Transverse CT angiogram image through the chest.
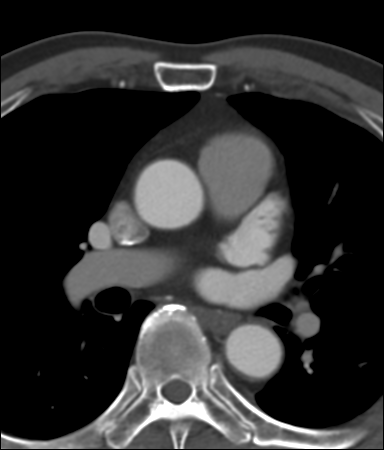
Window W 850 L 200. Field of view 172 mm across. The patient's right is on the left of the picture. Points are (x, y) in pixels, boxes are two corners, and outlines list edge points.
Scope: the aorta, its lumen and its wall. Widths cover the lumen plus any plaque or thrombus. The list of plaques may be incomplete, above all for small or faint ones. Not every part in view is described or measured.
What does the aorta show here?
Ascending aorta outline (157, 161) (178, 161) (186, 165) (200, 183) (203, 204) (200, 212) (188, 224) (172, 228) (156, 227) (138, 215) (135, 206) (137, 181) (141, 173): single lumen, without aneurysm or stenosis, 31 x 30 mm.
Descending thoracic aorta outline (246, 324) (268, 329) (278, 341) (279, 362) (263, 377) (245, 374) (227, 358) (225, 342) (234, 329): not aneurysmal, dissected or narrowed, diameter about 24 mm. Patent lumen: about 340 HU.